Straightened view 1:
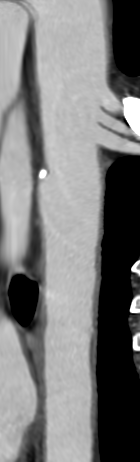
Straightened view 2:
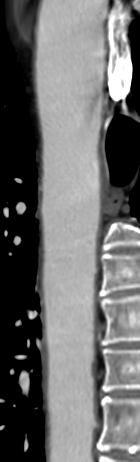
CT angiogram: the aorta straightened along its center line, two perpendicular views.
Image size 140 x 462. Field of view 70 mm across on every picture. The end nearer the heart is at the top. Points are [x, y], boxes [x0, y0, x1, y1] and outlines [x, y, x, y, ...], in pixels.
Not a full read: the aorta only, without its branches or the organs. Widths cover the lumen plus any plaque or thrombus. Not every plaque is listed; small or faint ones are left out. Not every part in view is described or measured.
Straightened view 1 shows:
Aorta from the ascending part to the descending thoracic part [28, 0, 112, 461]: single lumen, without aneurysm or stenosis, up to about 34 mm wide on this picture. Non-calcified plaque or thrombus: outline [91, 331, 94, 333, 92, 373, 89, 371, 88, 356], about 40 HU. Calcified plaque: [43, 173].
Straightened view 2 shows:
Aorta from the ascending part to the descending thoracic part [36, 0, 106, 461]: no aneurysm, dissection or stenosis, up to about 33 mm wide on this picture.
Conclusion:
No aneurysm, dissection or stenosis here. Atherosclerosis, with calcified and non-calcified wall material.